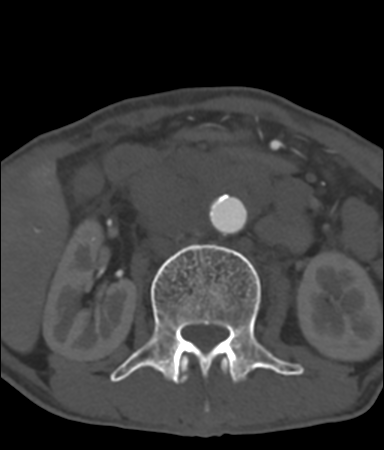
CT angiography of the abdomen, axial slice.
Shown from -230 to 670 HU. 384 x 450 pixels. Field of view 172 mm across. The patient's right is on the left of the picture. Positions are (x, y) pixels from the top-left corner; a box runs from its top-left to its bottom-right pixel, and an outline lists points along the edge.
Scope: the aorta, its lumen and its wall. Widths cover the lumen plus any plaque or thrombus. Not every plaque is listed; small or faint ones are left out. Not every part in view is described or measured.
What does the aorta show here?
Abdominal aorta outline (222, 194) (236, 198) (245, 209) (245, 221) (236, 231) (220, 231) (210, 218) (212, 204): not aneurysmal, dissected or narrowed, 17 x 16 mm. Wall calcification: (224, 197), along the anterior wall.